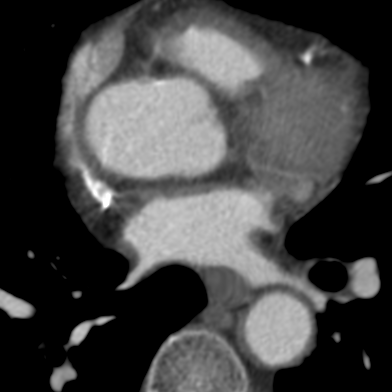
Transverse CT angiography image through the chest.
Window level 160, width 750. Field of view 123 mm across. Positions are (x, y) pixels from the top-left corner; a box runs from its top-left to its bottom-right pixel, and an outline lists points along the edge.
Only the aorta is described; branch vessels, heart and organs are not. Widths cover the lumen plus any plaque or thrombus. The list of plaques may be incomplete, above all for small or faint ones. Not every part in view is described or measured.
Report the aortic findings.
Proximal ascending aorta outline (145, 78) (191, 80) (208, 97) (221, 125) (221, 157) (207, 171) (199, 175) (126, 177) (109, 171) (94, 156) (87, 144) (87, 111) (92, 99) (110, 86): single lumen, without aneurysm or stenosis, about 31 mm wide, cut at a slant.
Descending aorta outline (276, 291) (293, 293) (310, 308) (315, 332) (313, 345) (301, 359) (280, 367) (267, 367) (253, 361) (239, 348) (235, 328) (241, 315) (260, 296): not aneurysmal, dissected or narrowed, diameter about 24 mm. Contrast-filled lumen: (277, 328). Non-calcified wall material: outline (241, 320) (244, 336) (259, 358) (257, 361) (235, 341) (235, 328), on the right side.